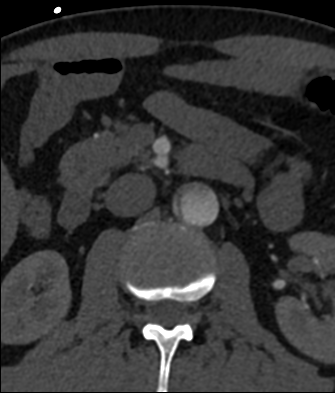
Axial CT angiogram image of the abdomen.
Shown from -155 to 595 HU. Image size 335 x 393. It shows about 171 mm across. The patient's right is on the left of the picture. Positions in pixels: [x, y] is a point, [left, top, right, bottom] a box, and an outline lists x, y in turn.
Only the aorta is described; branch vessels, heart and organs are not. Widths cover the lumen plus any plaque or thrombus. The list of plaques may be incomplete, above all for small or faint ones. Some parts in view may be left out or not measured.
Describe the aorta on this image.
[{"segment": "abdominal aorta", "location": "[173, 183, 216, 226]", "finding": "not aneurysmal, dissected or narrowed", "size": "diameter about 23 mm", "lumen": "[199, 210], along the left posterior wall, near 220 HU", "non-calcified plaque or thrombus": "[197, 188], along the anterior wall"}]